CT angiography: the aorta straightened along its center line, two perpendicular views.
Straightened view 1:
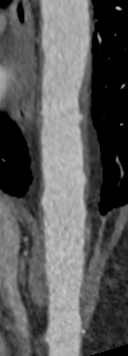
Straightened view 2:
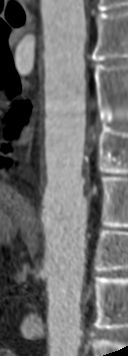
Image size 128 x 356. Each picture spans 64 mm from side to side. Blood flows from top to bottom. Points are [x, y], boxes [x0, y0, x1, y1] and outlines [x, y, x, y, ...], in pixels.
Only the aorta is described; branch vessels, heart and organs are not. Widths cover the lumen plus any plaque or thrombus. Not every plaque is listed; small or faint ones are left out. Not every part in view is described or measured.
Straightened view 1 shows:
Aorta from the descending thoracic part to the abdominal part outline [41, 0, 89, 1, 89, 43, 84, 69, 87, 75, 87, 191, 83, 193, 86, 214, 78, 297, 84, 334, 79, 339, 79, 355, 49, 355, 48, 343, 43, 341, 49, 326, 49, 288, 41, 189, 43, 120, 39, 115, 45, 60]: not aneurysmal, dissected or narrowed, greatest width here about 24 mm. Non-calcified wall material: outline [84, 78, 87, 79, 85, 145, 82, 143, 79, 125, 84, 116, 79, 110, 79, 92]; [85, 163].
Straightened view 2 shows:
Aorta from the descending thoracic part to the abdominal part outline [41, 0, 87, 0, 88, 8, 84, 15, 83, 60, 90, 188, 89, 192, 83, 193, 87, 206, 79, 304, 83, 333, 77, 349, 79, 355, 49, 355, 49, 302, 43, 271, 46, 238, 41, 218, 44, 189, 39, 87, 45, 78]: no aneurysm, dissection or stenosis, up to about 24 mm wide on this picture. Non-calcified wall material: [43, 169]; [85, 170].
Summary:
No aneurysm, dissection or stenosis here. Atherosclerosis, with non-calcified plaque or thrombus.